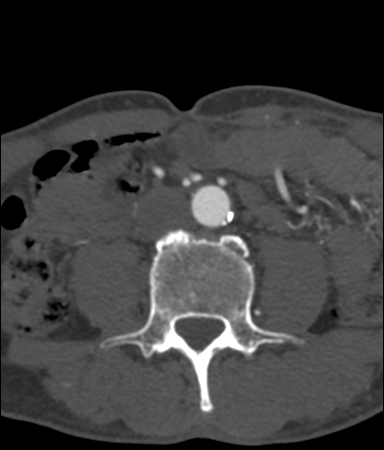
Transverse CT angiogram image through the abdomen.
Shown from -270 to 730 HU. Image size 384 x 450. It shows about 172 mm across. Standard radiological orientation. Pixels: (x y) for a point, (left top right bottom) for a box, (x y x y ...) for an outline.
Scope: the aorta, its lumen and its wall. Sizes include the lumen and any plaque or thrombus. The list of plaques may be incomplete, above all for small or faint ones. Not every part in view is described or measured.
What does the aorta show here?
Abdominal aorta outline (201 188 220 188 227 195 228 205 233 210 233 218 227 224 205 225 194 215 194 195): single lumen, without aneurysm or stenosis, 20 x 17 mm. Calcified plaque: (230 215), on the left posterior side.